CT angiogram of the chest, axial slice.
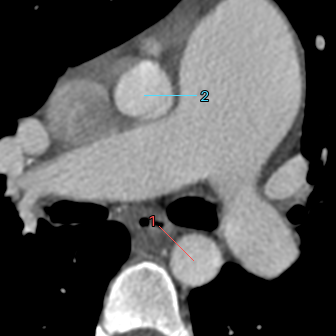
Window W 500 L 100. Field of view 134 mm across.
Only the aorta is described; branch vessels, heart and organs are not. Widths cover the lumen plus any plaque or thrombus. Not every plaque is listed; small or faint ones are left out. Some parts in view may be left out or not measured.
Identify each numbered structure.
1. Contrast-filled lumen of the descending thoracic aorta.
2. Contrast-filled lumen of the ascending aorta.
Normal aorta here.